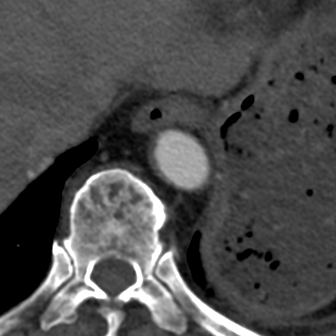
Transverse CT angiography image through the aorta.
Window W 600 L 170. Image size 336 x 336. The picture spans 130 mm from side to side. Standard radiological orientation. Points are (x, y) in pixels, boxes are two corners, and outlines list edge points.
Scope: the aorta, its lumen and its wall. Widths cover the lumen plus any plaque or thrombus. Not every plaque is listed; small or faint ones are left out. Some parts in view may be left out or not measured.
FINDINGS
Aorta outline (166, 132) (184, 135) (202, 150) (205, 174) (195, 186) (179, 185) (165, 178) (154, 167) (152, 145): not aneurysmal, dissected or narrowed, short axis about 18 mm (oblique cut).
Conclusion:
No aneurysm, dissection or stenosis here.